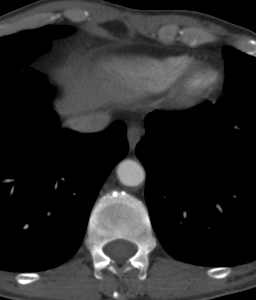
Transverse CT angiogram image through the aorta.
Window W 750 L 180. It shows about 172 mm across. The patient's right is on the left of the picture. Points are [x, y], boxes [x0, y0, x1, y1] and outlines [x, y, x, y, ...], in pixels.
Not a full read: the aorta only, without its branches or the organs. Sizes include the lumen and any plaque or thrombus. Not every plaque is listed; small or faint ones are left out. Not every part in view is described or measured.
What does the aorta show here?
[{"segment": "aorta", "location": "[118, 161, 144, 190]", "finding": "no aneurysm, dissection or stenosis", "size": "short axis about 17 mm (oblique cut)", "non-calcified plaque or thrombus": "[133, 188], on the posterior side"}]